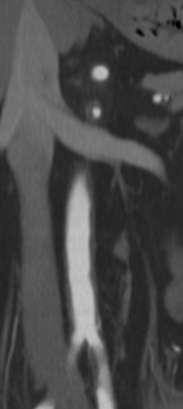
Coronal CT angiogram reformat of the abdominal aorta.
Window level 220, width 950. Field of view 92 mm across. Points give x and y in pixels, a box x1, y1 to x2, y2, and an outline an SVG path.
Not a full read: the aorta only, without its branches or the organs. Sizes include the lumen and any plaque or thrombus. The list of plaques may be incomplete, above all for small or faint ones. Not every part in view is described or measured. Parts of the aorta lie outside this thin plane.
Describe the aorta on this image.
Abdominal aorta: outline M78 177H83L90 202L89 278L91 285L97 289L102 340L105 342L108 358H90L87 345L81 343L79 346H74L71 341L72 337L69 335L70 320L65 304V287L69 285L67 212L71 192Z
- finding: not aneurysmal, dissected or narrowed
- size: up to about 16 mm wide on this picture
- non-calcified plaque or thrombus: outline M66 286L70 290L71 317L68 315L65 304Z; (x=71, y=327); outline M89 346L98 354L105 347L107 357L90 358L87 350Z